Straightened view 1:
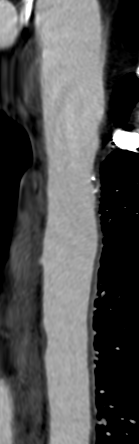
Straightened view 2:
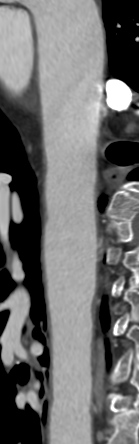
CT angiography: the aorta straightened along its center line, two perpendicular views.
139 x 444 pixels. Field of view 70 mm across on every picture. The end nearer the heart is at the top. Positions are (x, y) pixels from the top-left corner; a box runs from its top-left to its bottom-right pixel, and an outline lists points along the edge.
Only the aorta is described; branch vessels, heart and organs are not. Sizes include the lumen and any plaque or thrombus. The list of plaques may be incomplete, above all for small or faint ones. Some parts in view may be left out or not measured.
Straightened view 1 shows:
Aorta from the ascending part to the descending thoracic part (31, 0)-(104, 443): single lumen, without aneurysm or stenosis, greatest width here about 31 mm. Non-calcified wall material: outline (98, 242) (102, 244) (100, 247) (102, 253) (95, 274) (97, 284) (93, 297) (95, 304) (92, 318) (94, 325) (92, 361) (96, 367) (89, 372) (86, 318); outline (89, 384) (93, 388) (95, 413) (93, 416) (90, 415) (89, 410); (91, 436). Wall calcification: (93, 178).
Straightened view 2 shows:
Aorta from the ascending part to the descending thoracic part (19, 0)-(103, 443): single lumen, without aneurysm or stenosis, up to about 32 mm wide on this picture. Non-calcified wall material: (49, 385); (92, 410).
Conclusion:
No aneurysm, dissection or stenosis here. Atherosclerosis, with calcified and non-calcified wall material.